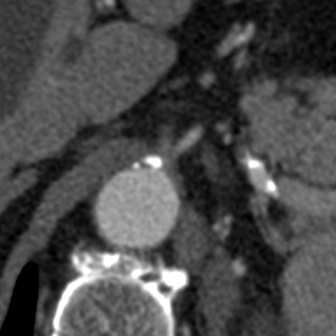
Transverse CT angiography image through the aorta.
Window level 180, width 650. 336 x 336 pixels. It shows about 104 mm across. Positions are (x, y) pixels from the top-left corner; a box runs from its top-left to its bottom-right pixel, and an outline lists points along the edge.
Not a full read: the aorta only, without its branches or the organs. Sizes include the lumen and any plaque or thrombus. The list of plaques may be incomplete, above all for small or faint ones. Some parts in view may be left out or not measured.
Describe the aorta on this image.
Aorta (98, 154)-(175, 244): single lumen, without aneurysm or stenosis, measuring 28 by 24 mm. Wall calcification: (156, 162), on the anterior side.